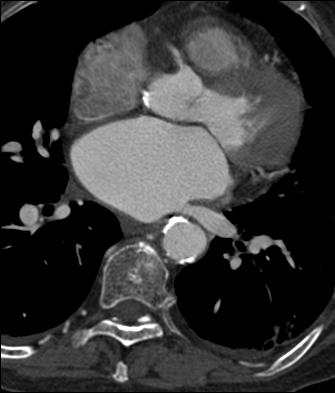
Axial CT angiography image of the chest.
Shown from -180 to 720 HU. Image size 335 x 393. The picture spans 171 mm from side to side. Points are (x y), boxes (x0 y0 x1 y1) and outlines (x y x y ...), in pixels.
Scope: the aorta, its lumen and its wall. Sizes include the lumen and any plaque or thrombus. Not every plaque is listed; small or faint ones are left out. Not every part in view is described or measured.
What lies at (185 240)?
Lumen of the descending aorta.
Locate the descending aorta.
(161 217 206 264).
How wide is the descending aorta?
Diameter about 24 mm.
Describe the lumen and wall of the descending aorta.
Lumen: outline (190 222 198 224 205 232 205 249 200 254 181 257 176 261 167 255 168 253 162 246 162 238 169 229 177 224). Wall calcification: (173 219), on the right anterior side; (189 260), along the posterior wall.
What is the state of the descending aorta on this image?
Single lumen, without aneurysm or stenosis.